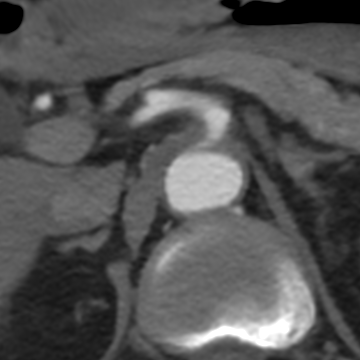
CT angiography of the aorta, axial slice.
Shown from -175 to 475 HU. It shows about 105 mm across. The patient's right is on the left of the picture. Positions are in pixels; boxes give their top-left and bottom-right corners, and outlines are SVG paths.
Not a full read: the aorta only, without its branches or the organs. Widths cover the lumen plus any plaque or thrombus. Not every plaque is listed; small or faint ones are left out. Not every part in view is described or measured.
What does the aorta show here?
Aorta x1=157 y1=129 x2=246 y2=220: no aneurysm, dissection or stenosis, measuring 26 by 24 mm. Contrast-filled lumen: (x=201, y=181). Non-calcified wall material: outline M228 204L230 211L216 218L190 220L179 216L180 212L211 210Z, along the posterior wall; (x=218, y=150), on the left anterior side.